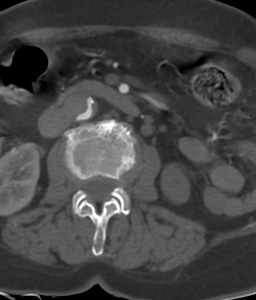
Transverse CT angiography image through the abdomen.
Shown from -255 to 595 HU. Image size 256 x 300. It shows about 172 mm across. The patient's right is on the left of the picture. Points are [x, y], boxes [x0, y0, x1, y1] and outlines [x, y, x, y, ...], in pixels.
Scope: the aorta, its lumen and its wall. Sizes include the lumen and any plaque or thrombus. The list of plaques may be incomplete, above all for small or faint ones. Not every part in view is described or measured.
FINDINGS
Abdominal aorta [65, 91, 92, 120]: dissection, 21 x 18 mm. True lumen: outline [89, 101, 92, 114, 87, 119, 77, 120, 76, 118, 87, 110], on the left posterior side. False lumen: [76, 103], near 80 HU.
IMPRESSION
Dissection of the abdominal aorta.